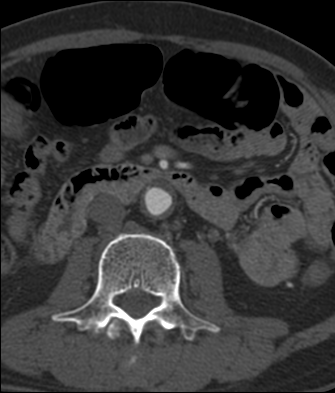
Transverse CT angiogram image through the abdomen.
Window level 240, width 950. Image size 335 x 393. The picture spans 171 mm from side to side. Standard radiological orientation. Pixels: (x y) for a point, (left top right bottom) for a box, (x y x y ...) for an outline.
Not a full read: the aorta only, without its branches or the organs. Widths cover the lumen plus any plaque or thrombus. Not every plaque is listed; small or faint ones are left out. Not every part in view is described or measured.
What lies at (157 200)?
Lumen of the abdominal aorta.
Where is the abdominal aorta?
(140 185 172 216).
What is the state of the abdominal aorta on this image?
Not aneurysmal, dissected or narrowed.
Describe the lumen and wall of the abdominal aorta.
Lumen: outline (152 187 163 190 171 197 171 203 159 214 151 213 145 203 145 194). Non-calcified wall material: (143 205), along the right wall.
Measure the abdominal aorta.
Measuring 17 by 16 mm.